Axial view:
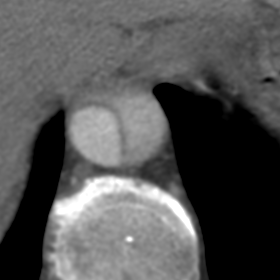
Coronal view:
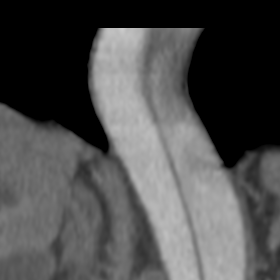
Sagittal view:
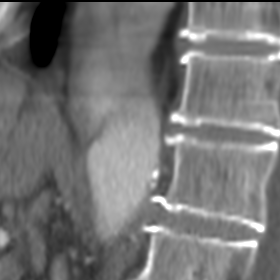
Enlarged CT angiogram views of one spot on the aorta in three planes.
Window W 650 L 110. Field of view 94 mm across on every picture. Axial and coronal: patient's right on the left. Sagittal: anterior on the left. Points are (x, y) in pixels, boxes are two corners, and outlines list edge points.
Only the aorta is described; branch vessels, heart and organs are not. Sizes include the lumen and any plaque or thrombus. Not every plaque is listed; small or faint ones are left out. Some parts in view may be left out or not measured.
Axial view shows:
Aorta (70, 75)-(161, 166): dissected, with a true and a false lumen, 31 x 31 mm. True lumen: outline (87, 107) (98, 107) (113, 114) (117, 124) (115, 132) (119, 136) (118, 164) (94, 162) (72, 142) (70, 127) (74, 114), along the right posterior wall, near 220 HU. False lumen: outline (124, 93) (128, 93) (130, 99) (146, 95) (161, 110) (159, 141) (152, 144) (144, 156) (133, 160) (124, 159) (126, 140) (117, 117) (118, 110) (111, 103), on the left side, near 180 HU. Non-calcified plaque or thrombus: outline (107, 75) (128, 77) (140, 83) (145, 91) (130, 95) (126, 90) (119, 98) (112, 98) (109, 101) (112, 112) (98, 106) (73, 112) (78, 94) (89, 83), along the anterior wall.
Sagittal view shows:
Aorta from the descending thoracic part to the diaphragm (67, 2)-(171, 230): dissection, up to about 28 mm wide on this picture. True lumen: (128, 153). False lumen: (106, 89); (133, 38). Non-calcified plaque or thrombus: (89, 21); (133, 20). Wall calcification: (155, 174).
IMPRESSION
Dissection of the descending aorta. Calcified plaque.